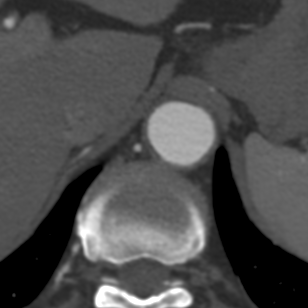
CT angiography of the aorta, axial slice.
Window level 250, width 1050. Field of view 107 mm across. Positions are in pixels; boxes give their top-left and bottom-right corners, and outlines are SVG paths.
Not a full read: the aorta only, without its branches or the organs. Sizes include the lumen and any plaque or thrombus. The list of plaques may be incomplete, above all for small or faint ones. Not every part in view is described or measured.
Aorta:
Aorta x1=147 y1=101 x2=214 y2=166: not aneurysmal, dissected or narrowed, measuring 24 by 22 mm.
Summary:
No aneurysm, dissection or stenosis here.